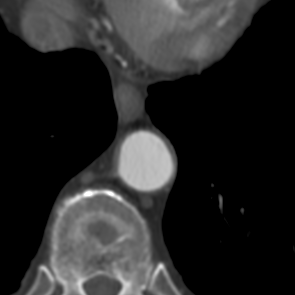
Transverse CT angiography image through the chest.
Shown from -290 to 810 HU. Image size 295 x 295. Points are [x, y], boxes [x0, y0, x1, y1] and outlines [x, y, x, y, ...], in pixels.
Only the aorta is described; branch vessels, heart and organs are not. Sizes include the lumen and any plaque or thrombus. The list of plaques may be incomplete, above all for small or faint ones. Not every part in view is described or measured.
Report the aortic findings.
Descending thoracic aorta [120, 133, 170, 190]: single lumen, without aneurysm or stenosis.